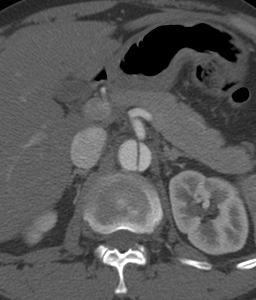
CT angiography of the aorta, axial slice.
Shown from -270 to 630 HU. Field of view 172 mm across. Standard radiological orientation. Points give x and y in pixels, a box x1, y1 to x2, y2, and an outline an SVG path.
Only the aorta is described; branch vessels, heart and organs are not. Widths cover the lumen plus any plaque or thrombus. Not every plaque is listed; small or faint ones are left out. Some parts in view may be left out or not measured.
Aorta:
Aorta x1=119 y1=139 x2=150 y2=170: dissection, with two lumens, measuring 22 by 21 mm. True lumen: outline M141 143L150 153L149 163L143 170L136 168V166L139 165V150Z, on the left side, near 340 HU. False lumen: outline M130 140H134L136 146L135 169H126L119 159L121 146Z, along the right wall, near 310 HU.
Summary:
Dissection of the aorta.